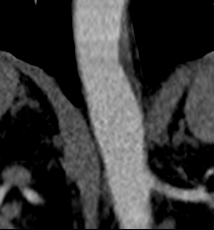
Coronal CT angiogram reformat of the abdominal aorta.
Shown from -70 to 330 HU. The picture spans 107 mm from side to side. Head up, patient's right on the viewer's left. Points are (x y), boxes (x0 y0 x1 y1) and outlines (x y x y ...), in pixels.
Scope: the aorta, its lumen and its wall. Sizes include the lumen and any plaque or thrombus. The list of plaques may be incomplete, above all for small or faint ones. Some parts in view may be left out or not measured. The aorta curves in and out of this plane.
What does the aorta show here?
Aorta from the descending thoracic part to the abdominal part (73 0 153 228): single lumen, without dissection or stenosis; this cut does not show the true width, greatest width here about 28 mm. Non-calcified wall material: outline (124 13 128 13 130 18 129 52 133 54 133 84 141 88 140 97 135 96 127 75 119 63 119 39); (127 5).